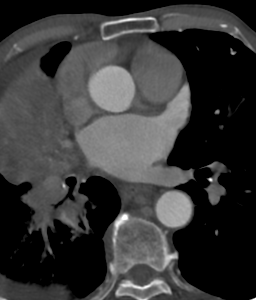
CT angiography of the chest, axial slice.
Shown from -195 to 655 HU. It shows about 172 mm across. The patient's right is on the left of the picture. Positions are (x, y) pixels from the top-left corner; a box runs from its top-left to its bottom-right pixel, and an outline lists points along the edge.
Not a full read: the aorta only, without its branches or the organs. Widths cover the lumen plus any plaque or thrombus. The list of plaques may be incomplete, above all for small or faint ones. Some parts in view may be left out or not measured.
FINDINGS
Descending thoracic aorta (157, 193)-(190, 226): no aneurysm, dissection or stenosis, 23 x 23 mm.
IMPRESSION
No aneurysm, dissection or stenosis here.